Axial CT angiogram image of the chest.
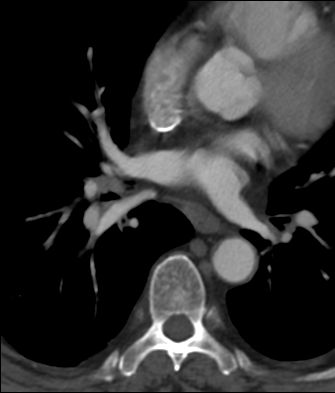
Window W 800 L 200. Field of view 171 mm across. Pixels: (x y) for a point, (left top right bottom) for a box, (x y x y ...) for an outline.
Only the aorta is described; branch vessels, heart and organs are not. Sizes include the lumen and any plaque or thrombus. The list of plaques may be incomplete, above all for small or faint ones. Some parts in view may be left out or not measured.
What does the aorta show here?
Descending thoracic aorta: (212 240 252 279)
- finding: not aneurysmal, dissected or narrowed
- size: measuring 22 by 20 mm